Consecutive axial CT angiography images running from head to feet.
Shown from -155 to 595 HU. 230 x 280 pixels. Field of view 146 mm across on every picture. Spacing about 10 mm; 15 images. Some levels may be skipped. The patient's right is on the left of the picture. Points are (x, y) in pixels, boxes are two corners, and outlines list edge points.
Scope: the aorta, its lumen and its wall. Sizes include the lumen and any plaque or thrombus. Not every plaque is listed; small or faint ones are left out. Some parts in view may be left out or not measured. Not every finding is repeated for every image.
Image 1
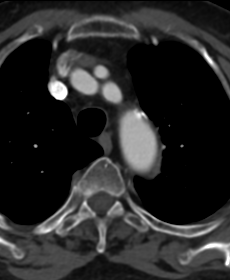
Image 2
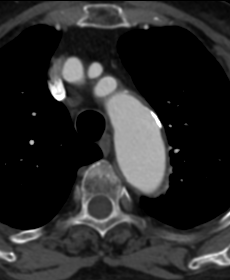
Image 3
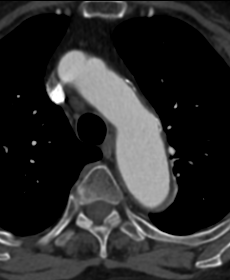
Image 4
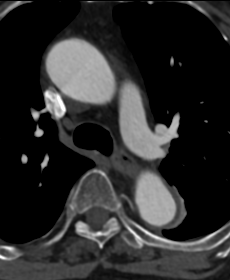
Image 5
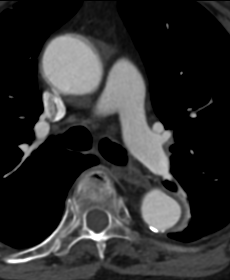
Image 2. Aortic arch outline (98, 75) (115, 78) (129, 91) (140, 95) (152, 108) (161, 123) (167, 141) (169, 170) (164, 188) (155, 195) (147, 195) (127, 183) (116, 169) (115, 129) (105, 105) (95, 98) (96, 77): not aneurysmal, dissected or narrowed, seen along its length, about 33 mm in width. Lumen: (140, 150). Non-calcified wall material: (119, 89); (160, 187). Wall calcification: (158, 122).
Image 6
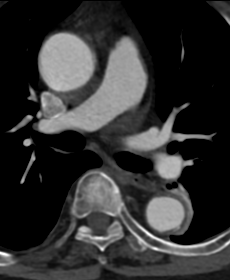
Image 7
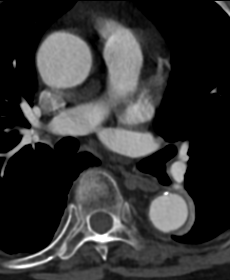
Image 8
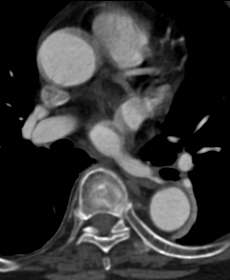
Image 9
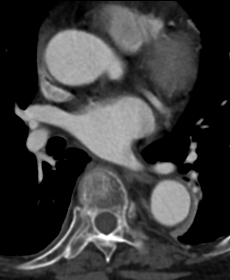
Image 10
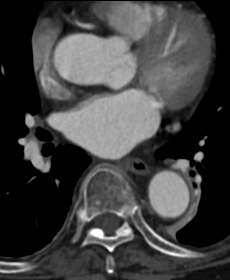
Image 8. Ascending aorta (38, 33)-(94, 84): no aneurysm, dissection or stenosis, diameter about 34 mm. Descending aorta (151, 189)-(188, 229): not aneurysmal, dissected or narrowed, 27 x 24 mm.
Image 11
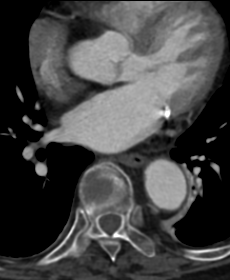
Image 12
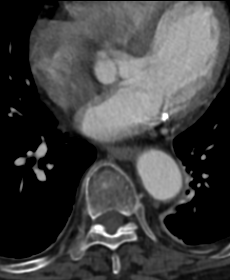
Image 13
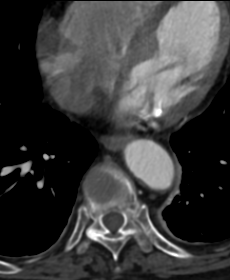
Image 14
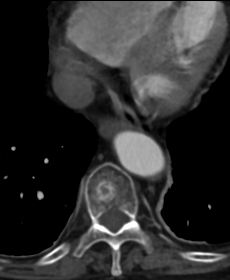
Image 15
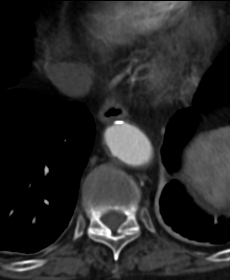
Image 12. Descending aorta (137, 151)-(181, 198): no aneurysm, dissection or stenosis, about 24 mm wide, cut at a slant.
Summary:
Borderline calibre of the ascending aorta, seen from images 5 to 6. No dissection or stenosis on these images. Atherosclerosis, with calcified plaque and non-calcified plaque or thrombus.